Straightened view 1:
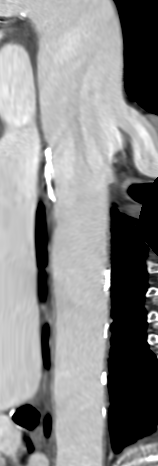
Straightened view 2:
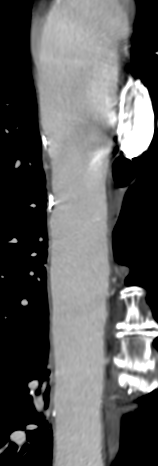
Straightened (curved planar) CT angiography reformats of the aorta in two planes at right angles.
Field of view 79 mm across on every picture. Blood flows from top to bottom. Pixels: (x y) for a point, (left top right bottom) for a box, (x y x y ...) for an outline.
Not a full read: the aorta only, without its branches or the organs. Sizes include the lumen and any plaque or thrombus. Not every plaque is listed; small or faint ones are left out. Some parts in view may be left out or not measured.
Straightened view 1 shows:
Aorta from the ascending part to the descending thoracic part (24 0 126 465): mild dilatation in the ascending part, up to about 41 mm wide on this picture. Non-calcified wall material: outline (54 324 57 336 55 376 51 379 49 336 51 326); (105 397); outline (106 338 109 339 110 349 107 360 110 368 108 373 103 371 102 363). Calcified plaque: (48 154); (103 379); (103 411); (106 326); (107 274).
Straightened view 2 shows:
Aorta from the ascending part to the descending thoracic part (30 0 128 465): mild dilatation in the ascending part, greatest width here about 40 mm. Non-calcified wall material: (52 369); (104 397). Calcified plaque: (44 141); (51 201); (54 413).
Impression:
Mild dilatation of the ascending aorta. Atherosclerosis, with calcified plaque and non-calcified plaque or thrombus.